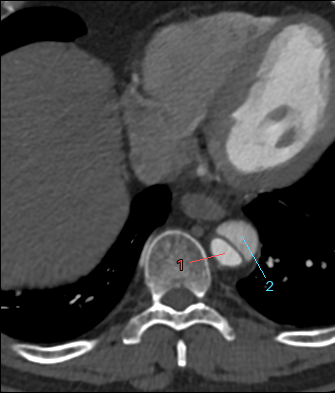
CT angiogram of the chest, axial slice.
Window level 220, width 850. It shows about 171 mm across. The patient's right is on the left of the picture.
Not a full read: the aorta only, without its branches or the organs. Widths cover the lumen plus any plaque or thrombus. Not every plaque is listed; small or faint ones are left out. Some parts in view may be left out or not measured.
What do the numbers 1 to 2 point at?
1. True lumen of the descending thoracic aorta.
2. False lumen of the descending thoracic aorta.
Dissection of the descending thoracic aorta.